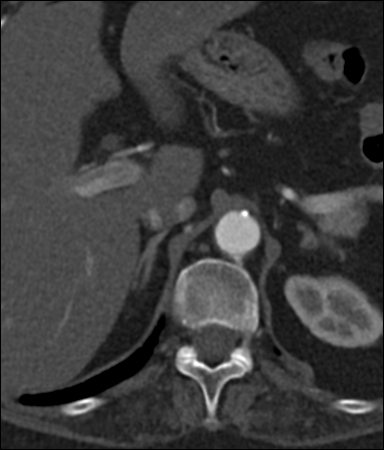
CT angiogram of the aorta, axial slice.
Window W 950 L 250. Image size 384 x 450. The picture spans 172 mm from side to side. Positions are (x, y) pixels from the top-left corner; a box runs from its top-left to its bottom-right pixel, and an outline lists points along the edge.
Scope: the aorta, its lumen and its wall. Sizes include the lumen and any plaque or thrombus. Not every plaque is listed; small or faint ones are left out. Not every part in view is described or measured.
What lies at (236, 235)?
Contrast-filled lumen of the aorta.
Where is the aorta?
(216, 212)-(258, 260).
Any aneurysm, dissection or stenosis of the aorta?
Single lumen, without aneurysm or stenosis.
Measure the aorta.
22 x 19 mm.
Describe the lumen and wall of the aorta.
Contrast-filled lumen: about 410 HU. Wall calcification: (244, 213), along the anterior wall.